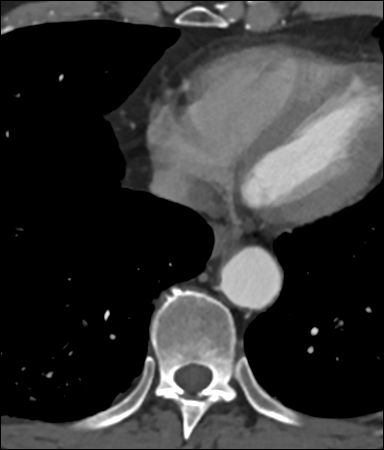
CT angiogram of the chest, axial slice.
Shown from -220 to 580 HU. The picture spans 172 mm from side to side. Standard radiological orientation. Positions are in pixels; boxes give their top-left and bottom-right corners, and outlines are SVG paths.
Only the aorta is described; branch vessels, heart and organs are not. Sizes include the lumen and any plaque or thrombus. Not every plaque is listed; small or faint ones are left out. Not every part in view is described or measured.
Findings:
Descending thoracic aorta outline M247 248L263 251L273 261L279 274L278 290L258 308L239 305L222 290V270Z: single lumen, without aneurysm or stenosis, 27 x 25 mm.
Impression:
No aneurysm, dissection or stenosis here.